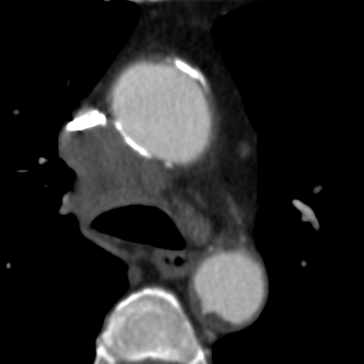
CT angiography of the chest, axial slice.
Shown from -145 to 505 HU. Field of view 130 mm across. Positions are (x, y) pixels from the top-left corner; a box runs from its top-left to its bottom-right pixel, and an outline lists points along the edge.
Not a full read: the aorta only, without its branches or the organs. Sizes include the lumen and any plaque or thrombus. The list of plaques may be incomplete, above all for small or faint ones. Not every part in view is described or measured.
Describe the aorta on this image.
Ascending aorta (110, 56)-(215, 165): slightly wide (borderline), with no dissection or stenosis, diameter about 39 mm. Non-calcified wall material: (156, 59), on the anterior side. Calcified plaque: (130, 142), on the right posterior side; (182, 66), along the left anterior wall.
Descending aorta (192, 241)-(264, 329): not aneurysmal, dissected or narrowed, about 26 mm wide, cut at a slant. Contrast-filled lumen: outline (220, 250) (243, 250) (262, 269) (262, 302) (252, 316) (240, 324) (232, 324) (213, 311) (203, 314) (194, 288) (194, 274) (201, 263), about 290 HU. Non-calcified wall material: (197, 303), on the right posterior side; outline (211, 313) (228, 321) (232, 327) (211, 326) (202, 318), on the posterior side; outline (216, 241) (238, 241) (243, 247) (214, 252) (211, 246), on the anterior side.